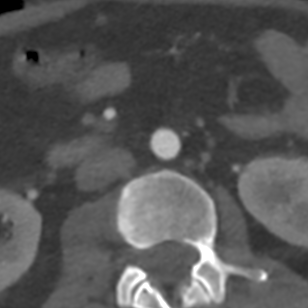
Axial CT angiography image of the abdomen.
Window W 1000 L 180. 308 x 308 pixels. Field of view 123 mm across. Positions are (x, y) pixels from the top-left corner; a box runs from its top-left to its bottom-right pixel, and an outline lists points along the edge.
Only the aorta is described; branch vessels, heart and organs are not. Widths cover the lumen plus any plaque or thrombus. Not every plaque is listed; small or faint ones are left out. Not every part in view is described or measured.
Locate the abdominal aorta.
(152, 130)-(178, 157).
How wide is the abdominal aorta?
Measuring 12 by 11 mm.
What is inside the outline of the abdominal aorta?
Patent lumen: about 400 HU.
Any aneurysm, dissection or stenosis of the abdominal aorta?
Unremarkable.